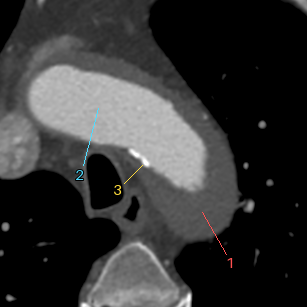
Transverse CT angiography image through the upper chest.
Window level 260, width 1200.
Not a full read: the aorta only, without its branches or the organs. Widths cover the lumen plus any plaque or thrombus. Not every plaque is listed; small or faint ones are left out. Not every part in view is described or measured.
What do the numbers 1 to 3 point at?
1. False lumen of the aortic arch.
2. True lumen of the aortic arch.
3. Calcified plaque in the aortic arch.
Dissection of the aortic arch. Calcified plaque.